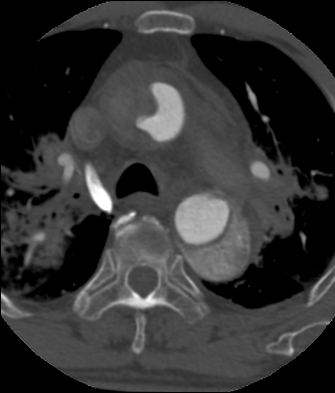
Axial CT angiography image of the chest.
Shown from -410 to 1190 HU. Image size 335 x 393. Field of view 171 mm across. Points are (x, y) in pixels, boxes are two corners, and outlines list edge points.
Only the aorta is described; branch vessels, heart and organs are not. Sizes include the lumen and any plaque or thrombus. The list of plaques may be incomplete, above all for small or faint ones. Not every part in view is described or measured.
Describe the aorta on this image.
Ascending aorta: (97, 60)-(186, 150)
- finding: dissected, with a true and a false lumen
- size: 46 x 46 mm
- true lumen: (169, 116), on the left side, about 680 HU
- false lumen: (123, 97), about 100 HU
Descending aorta: (174, 193)-(248, 279)
- finding: dissection, with two lumens
- size: about 37 mm wide, cut at a slant
- true lumen: outline (202, 193) (210, 193) (216, 198) (227, 201) (231, 206) (227, 223) (222, 233) (215, 239) (205, 244) (189, 244) (178, 235) (174, 224) (174, 215) (178, 205) (185, 198), on the right anterior side
- false lumen: outline (229, 200) (244, 212) (248, 232) (244, 243) (248, 247) (243, 248) (231, 275) (212, 279) (196, 271) (182, 256) (177, 238) (180, 237) (185, 244) (205, 245) (222, 234) (226, 226) (233, 228) (234, 219) (229, 218) (232, 207), along the left posterior wall, about 320 HU
Stanford type A dissection, since it involves the ascending aorta.